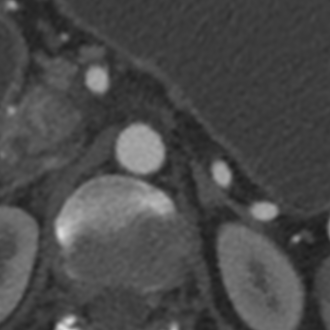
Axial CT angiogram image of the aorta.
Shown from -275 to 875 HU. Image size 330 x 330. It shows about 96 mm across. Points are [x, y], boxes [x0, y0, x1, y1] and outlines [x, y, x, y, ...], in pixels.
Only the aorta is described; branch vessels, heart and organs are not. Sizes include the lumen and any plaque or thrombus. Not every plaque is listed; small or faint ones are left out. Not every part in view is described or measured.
Findings:
Aorta [119, 128, 159, 169]: unremarkable, diameter about 12 mm.
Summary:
Normal aorta here.